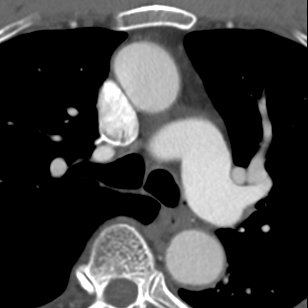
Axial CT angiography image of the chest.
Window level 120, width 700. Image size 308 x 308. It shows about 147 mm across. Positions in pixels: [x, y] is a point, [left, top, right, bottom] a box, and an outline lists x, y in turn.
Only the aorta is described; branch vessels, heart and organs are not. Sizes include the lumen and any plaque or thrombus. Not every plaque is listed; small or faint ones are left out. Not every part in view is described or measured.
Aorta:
Ascending aorta [115, 43, 178, 111]: no aneurysm, dissection or stenosis, short axis about 28 mm (oblique cut).
Descending aorta [166, 231, 222, 283]: single lumen, without aneurysm or stenosis, 28 x 25 mm. Lumen: about 270 HU.
Conclusion:
No aneurysm, dissection or stenosis here.